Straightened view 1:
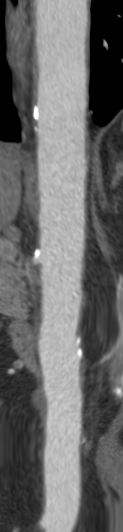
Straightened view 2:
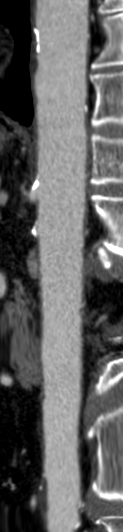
CT angiogram: the aorta straightened along its center line, two perpendicular views.
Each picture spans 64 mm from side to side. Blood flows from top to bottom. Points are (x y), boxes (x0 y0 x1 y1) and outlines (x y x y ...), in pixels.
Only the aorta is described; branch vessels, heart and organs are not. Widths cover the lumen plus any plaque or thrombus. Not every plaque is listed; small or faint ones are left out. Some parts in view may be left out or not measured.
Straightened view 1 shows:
Aorta from the descending thoracic part to the abdominal part (32 0 86 531): not aneurysmal, dissected or narrowed, up to about 25 mm wide on this picture. Non-calcified wall material: (39 396); (81 366); (82 386). Wall calcification: (36 114); (37 253); (78 341); (79 352).
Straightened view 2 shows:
Aorta from the descending thoracic part to the abdominal part (33 0 89 531): no aneurysm, dissection or stenosis, greatest width here about 27 mm. Non-calcified wall material: (42 395); (43 497). Wall calcification: (34 231); (35 185); (36 31).
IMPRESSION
No aneurysm, dissection or stenosis here. Atherosclerosis, with calcified and non-calcified wall material.